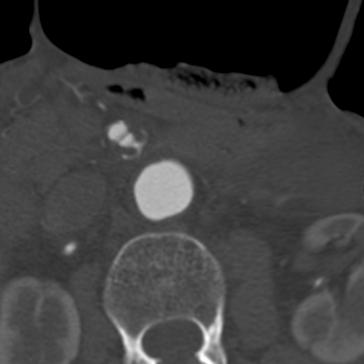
CT angiogram of the abdomen, axial slice.
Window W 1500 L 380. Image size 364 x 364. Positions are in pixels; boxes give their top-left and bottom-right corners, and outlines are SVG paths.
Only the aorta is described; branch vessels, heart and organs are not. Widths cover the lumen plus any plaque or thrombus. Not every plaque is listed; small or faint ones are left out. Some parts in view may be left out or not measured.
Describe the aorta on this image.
Abdominal aorta outline M162 160H172L185 169L192 182V198L181 212L153 220L140 211L134 184L146 167Z: single lumen, without aneurysm or stenosis.